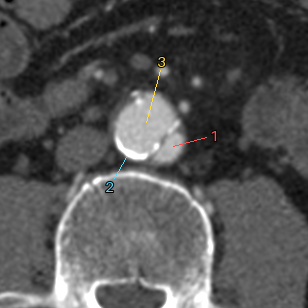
Axial CT angiogram image of the abdomen.
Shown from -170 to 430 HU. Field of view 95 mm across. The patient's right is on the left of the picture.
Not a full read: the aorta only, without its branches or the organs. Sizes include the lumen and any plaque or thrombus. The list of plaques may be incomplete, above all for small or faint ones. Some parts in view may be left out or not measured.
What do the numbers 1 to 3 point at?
1. False lumen of the abdominal aorta.
2. Calcified plaque in the abdominal aorta.
3. True lumen of the abdominal aorta.
Dissection of the abdominal aorta. Aortic wall calcification.